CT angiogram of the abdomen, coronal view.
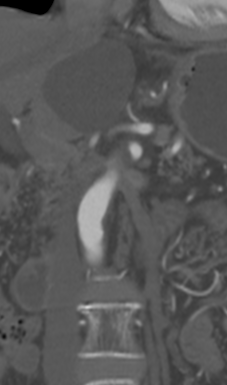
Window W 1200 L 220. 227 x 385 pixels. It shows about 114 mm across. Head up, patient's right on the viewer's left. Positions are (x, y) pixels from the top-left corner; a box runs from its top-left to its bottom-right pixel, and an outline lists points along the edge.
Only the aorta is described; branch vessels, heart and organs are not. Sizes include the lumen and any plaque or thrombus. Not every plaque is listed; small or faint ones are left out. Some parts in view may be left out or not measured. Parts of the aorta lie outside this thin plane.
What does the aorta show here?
Abdominal aorta outline (104, 171) (114, 171) (116, 182) (101, 220) (105, 235) (103, 255) (97, 260) (89, 260) (81, 250) (84, 244) (78, 232) (78, 207) (88, 189) (105, 175): single lumen, without aneurysm or stenosis, greatest width here about 13 mm.